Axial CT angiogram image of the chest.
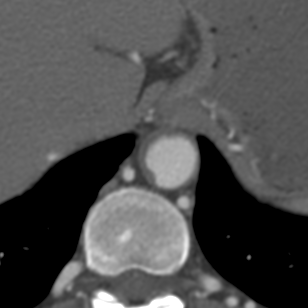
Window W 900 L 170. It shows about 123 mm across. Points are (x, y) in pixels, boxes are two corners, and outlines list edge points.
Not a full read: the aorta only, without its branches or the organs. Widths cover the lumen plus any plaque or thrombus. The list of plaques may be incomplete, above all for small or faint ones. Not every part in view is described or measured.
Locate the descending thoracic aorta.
(141, 136)-(195, 187).
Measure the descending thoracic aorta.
Measuring 23 by 20 mm.
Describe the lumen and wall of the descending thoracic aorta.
Lumen: about 330 HU. Non-calcified wall material: (146, 173), on the right posterior side.
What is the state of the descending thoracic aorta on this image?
No aneurysm, dissection or stenosis.